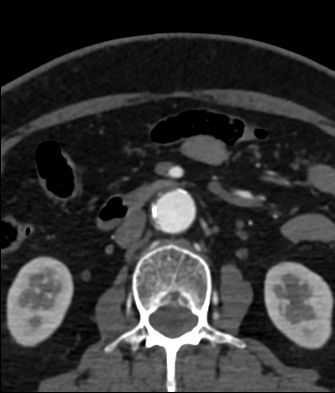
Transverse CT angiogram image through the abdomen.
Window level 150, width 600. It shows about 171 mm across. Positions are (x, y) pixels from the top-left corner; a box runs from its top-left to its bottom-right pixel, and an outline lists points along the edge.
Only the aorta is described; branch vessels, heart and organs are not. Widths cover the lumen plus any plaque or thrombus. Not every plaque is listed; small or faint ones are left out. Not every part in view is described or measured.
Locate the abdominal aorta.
(149, 189)-(194, 232).
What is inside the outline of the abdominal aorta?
Patent lumen: near 350 HU. Wall calcification: (154, 210), along the right wall.
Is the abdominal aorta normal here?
No aneurysm, dissection or stenosis.
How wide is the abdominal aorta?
25 x 21 mm.